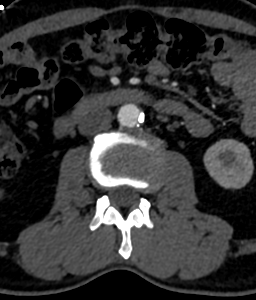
CT angiogram of the abdomen, axial slice.
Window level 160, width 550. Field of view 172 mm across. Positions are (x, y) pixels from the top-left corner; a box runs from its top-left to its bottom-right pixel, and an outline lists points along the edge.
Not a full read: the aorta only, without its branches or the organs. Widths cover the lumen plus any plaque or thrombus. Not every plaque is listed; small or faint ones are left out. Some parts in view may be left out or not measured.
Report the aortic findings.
Abdominal aorta outline (126, 105) (133, 105) (144, 114) (144, 120) (140, 125) (124, 125) (119, 120) (119, 112): single lumen, without aneurysm or stenosis, short axis about 14 mm (oblique cut). Lumen: (128, 114). Calcified plaque: (141, 119), on the left side.